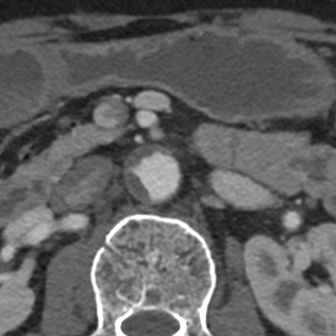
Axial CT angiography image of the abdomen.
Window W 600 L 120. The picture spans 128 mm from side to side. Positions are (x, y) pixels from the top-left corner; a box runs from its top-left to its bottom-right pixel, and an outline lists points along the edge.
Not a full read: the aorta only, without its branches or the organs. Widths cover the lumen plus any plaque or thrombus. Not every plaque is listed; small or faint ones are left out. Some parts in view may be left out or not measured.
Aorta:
Abdominal aorta (125, 145)-(178, 205): no aneurysm, dissection or stenosis, measuring 23 by 21 mm. Lumen: (159, 175), on the left side, near 240 HU. Non-calcified wall material: outline (142, 145) (160, 145) (171, 152) (166, 155) (155, 151) (143, 156) (134, 167) (129, 168) (147, 190) (151, 201) (149, 205) (139, 200) (125, 181) (126, 160), along the right wall.
Impression:
No aneurysm, dissection or stenosis here. Atherosclerosis, with non-calcified plaque or thrombus.